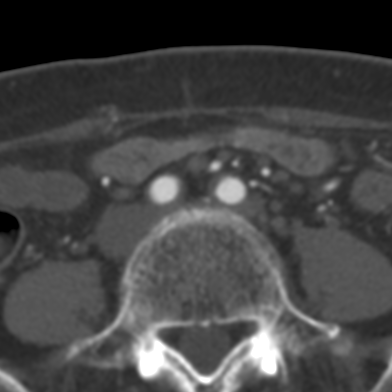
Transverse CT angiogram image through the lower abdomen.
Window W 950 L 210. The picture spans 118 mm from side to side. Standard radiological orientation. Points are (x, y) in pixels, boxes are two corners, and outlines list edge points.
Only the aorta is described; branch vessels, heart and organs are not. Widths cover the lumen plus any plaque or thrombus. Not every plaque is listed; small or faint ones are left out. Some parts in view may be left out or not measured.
FINDINGS
Right iliac artery (151, 177)-(176, 202): not aneurysmal, dissected or narrowed, short axis about 8 mm (oblique cut).
Left iliac artery (220, 184): no dissection or stenosis seen.
Impression:
No aneurysm, dissection or stenosis here.